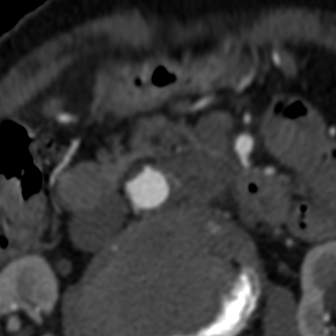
Axial CT angiogram image of the abdomen.
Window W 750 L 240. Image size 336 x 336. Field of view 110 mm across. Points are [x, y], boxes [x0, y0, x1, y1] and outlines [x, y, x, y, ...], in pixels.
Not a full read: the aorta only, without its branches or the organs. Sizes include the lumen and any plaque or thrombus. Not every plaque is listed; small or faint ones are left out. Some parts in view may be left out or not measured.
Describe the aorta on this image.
Abdominal aorta: outline [144, 169, 159, 169, 167, 181, 165, 200, 152, 209, 138, 209, 127, 194, 127, 184]
- finding: single lumen, without aneurysm or stenosis
- size: diameter about 14 mm